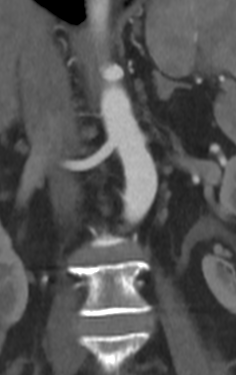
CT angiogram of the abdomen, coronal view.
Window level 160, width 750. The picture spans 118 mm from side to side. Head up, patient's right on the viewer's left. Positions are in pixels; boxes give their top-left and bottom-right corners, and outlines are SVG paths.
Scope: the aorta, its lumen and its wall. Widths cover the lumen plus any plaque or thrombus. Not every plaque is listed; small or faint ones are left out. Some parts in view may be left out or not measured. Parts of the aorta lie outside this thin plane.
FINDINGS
Abdominal aorta outline M110 85H116L123 91L155 172V192L144 214L138 219H129L127 214L125 204L127 181L121 155L117 148L106 145L108 131L102 110V100L104 91Z: no aneurysm, dissection or stenosis, greatest width here about 16 mm.
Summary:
No aneurysm, dissection or stenosis here.